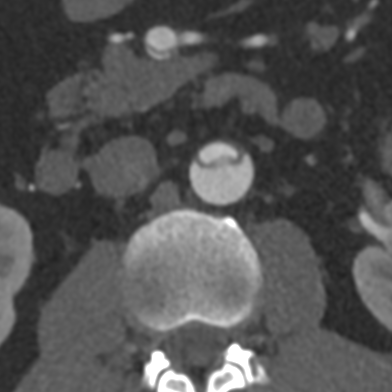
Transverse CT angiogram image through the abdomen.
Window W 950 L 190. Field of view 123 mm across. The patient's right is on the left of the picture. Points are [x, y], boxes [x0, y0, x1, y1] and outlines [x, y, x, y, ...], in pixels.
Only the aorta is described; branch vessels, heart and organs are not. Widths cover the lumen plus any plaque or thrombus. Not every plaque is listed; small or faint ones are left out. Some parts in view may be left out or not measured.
Findings:
Abdominal aorta [192, 144, 250, 203]: dissection, with two lumens, 19 x 18 mm. True lumen: outline [209, 144, 226, 144, 237, 154, 233, 158, 228, 156, 226, 162, 202, 162, 200, 153], on the anterior side. False lumen: [222, 184], near 350 HU.
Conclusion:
Dissection of the abdominal aorta.